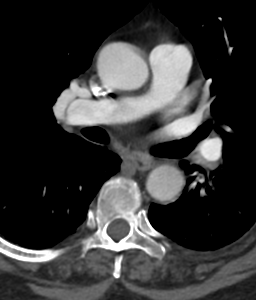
Axial CT angiography image of the chest.
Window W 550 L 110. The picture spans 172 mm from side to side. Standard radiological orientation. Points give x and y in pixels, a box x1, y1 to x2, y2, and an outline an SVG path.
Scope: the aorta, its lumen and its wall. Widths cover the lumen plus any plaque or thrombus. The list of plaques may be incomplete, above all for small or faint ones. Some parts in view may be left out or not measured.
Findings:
Descending aorta x1=147 y1=166 x2=181 y2=199: no aneurysm, dissection or stenosis, about 23 mm across. Patent lumen: about 190 HU.
Conclusion:
No aneurysm, dissection or stenosis here.